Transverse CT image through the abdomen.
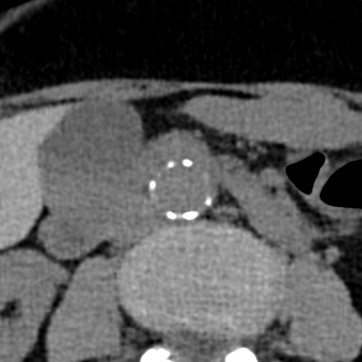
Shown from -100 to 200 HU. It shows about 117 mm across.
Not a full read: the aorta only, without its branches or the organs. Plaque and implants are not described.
Aortic parts shown: abdominal aorta.
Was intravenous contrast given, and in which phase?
This is an unenhanced scan. The aortic blood measures about 40 HU.
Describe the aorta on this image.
No significant aortic disease.